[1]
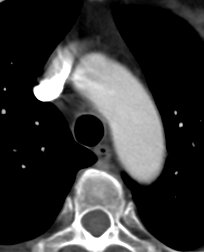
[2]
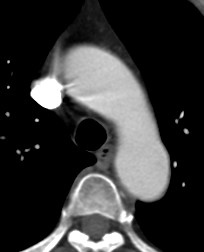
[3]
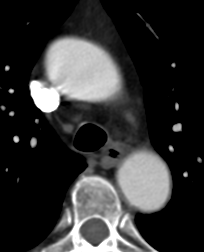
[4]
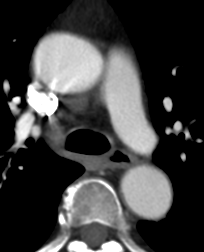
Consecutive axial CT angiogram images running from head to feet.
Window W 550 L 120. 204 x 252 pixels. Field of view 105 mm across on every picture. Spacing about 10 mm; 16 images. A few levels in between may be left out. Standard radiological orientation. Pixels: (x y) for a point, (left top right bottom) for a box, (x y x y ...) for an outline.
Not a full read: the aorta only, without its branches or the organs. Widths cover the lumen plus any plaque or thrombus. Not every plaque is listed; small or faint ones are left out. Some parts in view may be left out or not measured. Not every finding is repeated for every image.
Image 3. Ascending aorta outline (62 38 76 38 89 42 108 55 116 67 120 81 120 87 109 98 103 100 69 98 65 94 58 94 50 86 46 74 46 54 50 46): not aneurysmal, dissected or narrowed, short axis about 30 mm (oblique cut). Descending aorta outline (137 152 151 153 167 169 168 193 164 202 157 209 143 210 134 205 126 198 118 184 119 168 130 155): not aneurysmal, dissected or narrowed, about 26 mm wide, cut at a slant.
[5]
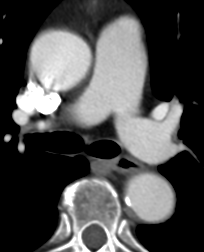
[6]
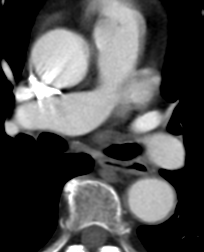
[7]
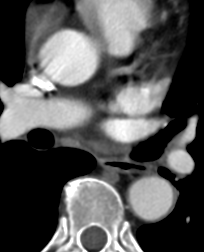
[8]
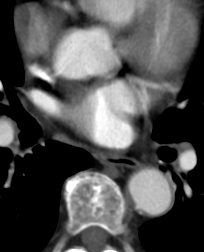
Image 8. Descending aorta outline (143 169 155 169 167 181 169 204 158 214 140 215 131 207 127 198 131 177): single lumen, without aneurysm or stenosis, about 23 mm across. Non-calcified wall material: (131 201), on the right posterior side.
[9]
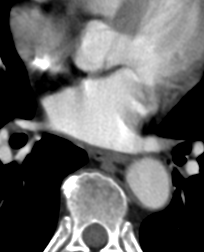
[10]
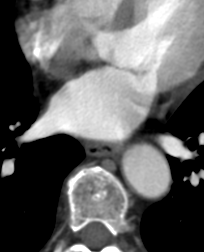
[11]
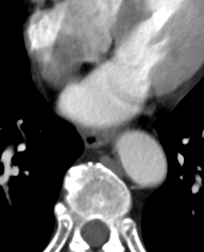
Image 10. Descending aorta outline (134 146 150 146 167 164 169 173 167 188 157 196 148 197 139 193 127 180 123 170 123 155): no aneurysm, dissection or stenosis, short axis about 22 mm (oblique cut).
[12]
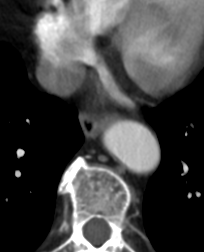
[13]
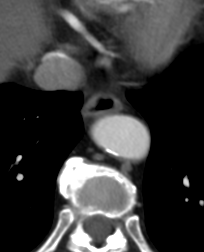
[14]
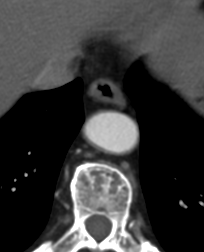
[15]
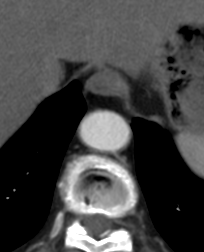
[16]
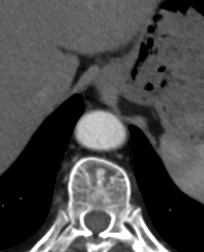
Image 16. Aorta outline (92 112 109 113 118 119 124 128 124 139 118 145 107 149 95 149 78 140 76 126 86 114): no aneurysm, dissection or stenosis, about 20 mm wide, cut at a slant.
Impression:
No aneurysm, dissection or stenosis on these images. Atherosclerosis, with calcified and non-calcified wall material.